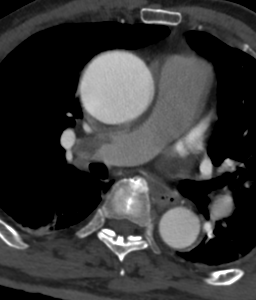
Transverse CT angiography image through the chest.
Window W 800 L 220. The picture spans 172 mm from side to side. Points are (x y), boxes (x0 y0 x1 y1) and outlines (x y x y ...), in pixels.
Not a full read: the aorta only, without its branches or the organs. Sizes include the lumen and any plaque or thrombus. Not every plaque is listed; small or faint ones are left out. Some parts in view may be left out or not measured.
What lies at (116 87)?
Patent lumen of the ascending aorta.
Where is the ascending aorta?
(80 51 153 123).
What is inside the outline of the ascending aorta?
Patent lumen: about 380 HU.
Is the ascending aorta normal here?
Aneurysmal.
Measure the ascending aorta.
About 49 mm across.
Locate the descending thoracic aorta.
(160 208 198 247).
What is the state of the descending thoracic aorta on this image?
Single lumen, without aneurysm or stenosis.
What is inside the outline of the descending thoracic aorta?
Patent lumen: about 320 HU.
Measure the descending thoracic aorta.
Measuring 27 by 26 mm.